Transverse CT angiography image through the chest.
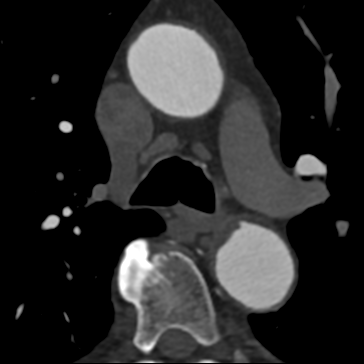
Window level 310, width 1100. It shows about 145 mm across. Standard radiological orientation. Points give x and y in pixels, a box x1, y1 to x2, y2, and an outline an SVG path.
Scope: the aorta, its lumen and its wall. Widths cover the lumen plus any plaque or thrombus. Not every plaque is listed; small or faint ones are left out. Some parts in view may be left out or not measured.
Findings:
Ascending aorta x1=128 y1=25 x2=221 y2=117: slightly wide (borderline), with no dissection or stenosis, about 37 mm across.
Descending aorta x1=212 y1=217 x2=292 y2=307: mild dilatation, about 34 mm across. Patent lumen: near 460 HU. Non-calcified wall material: outline M241 217H255L274 229L241 221L230 238L216 251V260H212V246L219 231Z, on the right anterior side, near 30 HU.
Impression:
Borderline calibre of the ascending aorta. Mild dilatation of the descending aorta. Non-calcified plaque or thrombus.